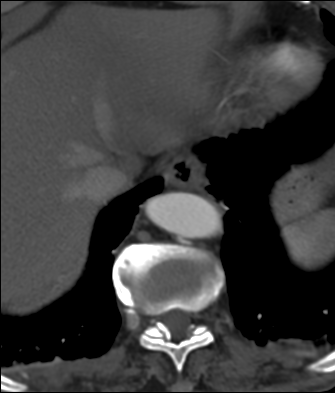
Axial CT angiogram image of the aorta.
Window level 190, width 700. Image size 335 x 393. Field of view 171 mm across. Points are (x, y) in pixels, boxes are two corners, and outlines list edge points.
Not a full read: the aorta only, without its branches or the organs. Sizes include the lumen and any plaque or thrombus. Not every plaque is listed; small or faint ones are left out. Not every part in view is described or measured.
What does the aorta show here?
Aorta outline (169, 194) (189, 194) (204, 200) (218, 215) (218, 227) (206, 235) (182, 239) (177, 232) (168, 230) (157, 223) (149, 215) (148, 204) (155, 198): single lumen, without aneurysm or stenosis, seen along its length, about 21 mm in width.